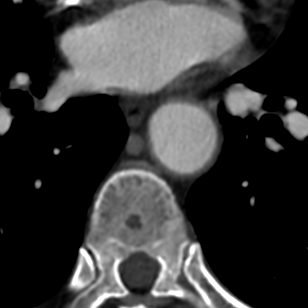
Axial CT angiography image of the chest.
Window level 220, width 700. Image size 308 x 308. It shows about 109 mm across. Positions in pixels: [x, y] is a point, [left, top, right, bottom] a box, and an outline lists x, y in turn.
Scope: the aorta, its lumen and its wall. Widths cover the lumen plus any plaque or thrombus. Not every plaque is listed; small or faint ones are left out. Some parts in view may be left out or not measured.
FINDINGS
Descending thoracic aorta [151, 103, 214, 172]: no aneurysm, dissection or stenosis, 26 x 23 mm.
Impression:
No aneurysm, dissection or stenosis here.